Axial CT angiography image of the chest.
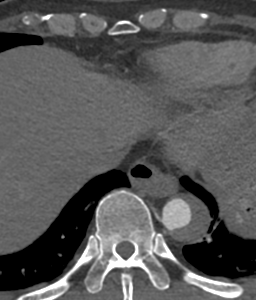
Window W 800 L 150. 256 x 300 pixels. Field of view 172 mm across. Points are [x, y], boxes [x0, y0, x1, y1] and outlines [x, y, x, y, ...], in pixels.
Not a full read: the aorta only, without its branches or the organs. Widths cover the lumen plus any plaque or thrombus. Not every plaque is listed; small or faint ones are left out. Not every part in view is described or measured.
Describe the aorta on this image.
Descending aorta [163, 195, 208, 239]: non-enhancing thickening of the wall that narrows the lumen, measuring 32 by 30 mm. Patent lumen: outline [173, 199, 181, 199, 188, 205, 190, 219, 186, 224, 180, 227, 169, 229, 163, 223, 163, 209, 168, 202], along the right wall, taking 40% of the vessel's area. Wall thickening: [198, 222], on the left side.